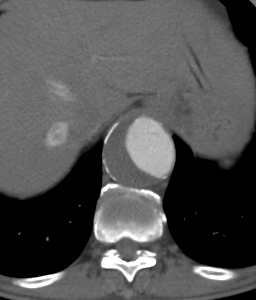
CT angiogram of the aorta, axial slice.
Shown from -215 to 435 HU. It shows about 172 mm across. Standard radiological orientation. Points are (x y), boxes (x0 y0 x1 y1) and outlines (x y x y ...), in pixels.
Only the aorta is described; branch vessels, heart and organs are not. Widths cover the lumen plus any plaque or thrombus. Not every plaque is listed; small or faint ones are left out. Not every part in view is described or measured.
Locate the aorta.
(104 117 173 186).
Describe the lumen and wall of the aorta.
Lumen: outline (140 117 149 118 158 122 172 142 173 159 170 168 163 175 164 178 153 175 138 167 127 149 126 139 128 131 135 120), on the left anterior side. Non-calcified wall material: outline (125 118 134 119 127 131 125 139 126 149 131 159 141 170 161 178 160 181 142 186 132 186 119 181 109 171 104 158 104 148 110 137 120 126 118 122), along the right posterior wall, near 30 HU.
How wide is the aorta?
Measuring 48 by 47 mm.
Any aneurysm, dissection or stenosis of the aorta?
Aneurysmal.